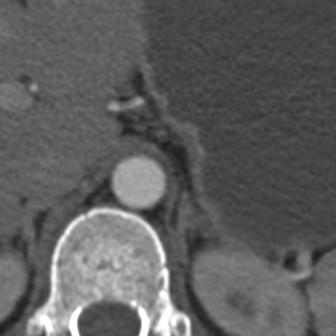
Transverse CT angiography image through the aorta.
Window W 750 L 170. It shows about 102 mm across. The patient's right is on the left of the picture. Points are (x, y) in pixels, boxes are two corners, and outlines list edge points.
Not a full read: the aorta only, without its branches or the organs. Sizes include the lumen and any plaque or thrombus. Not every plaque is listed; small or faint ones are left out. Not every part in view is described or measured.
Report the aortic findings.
Aorta (113, 157)-(163, 205): normal, 16 x 15 mm.